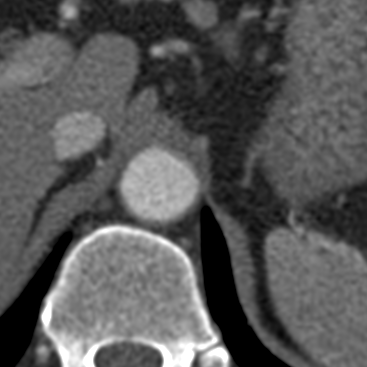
Axial CT angiogram image of the aorta.
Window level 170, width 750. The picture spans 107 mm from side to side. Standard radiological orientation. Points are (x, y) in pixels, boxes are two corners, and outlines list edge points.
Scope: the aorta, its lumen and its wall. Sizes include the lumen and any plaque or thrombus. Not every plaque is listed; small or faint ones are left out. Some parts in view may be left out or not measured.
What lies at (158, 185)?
Patent lumen of the aorta.
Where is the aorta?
Outline (146, 149) (172, 153) (198, 179) (195, 198) (165, 221) (140, 217) (120, 193) (127, 163).
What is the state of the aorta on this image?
Not aneurysmal, dissected or narrowed.
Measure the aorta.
22 x 20 mm.
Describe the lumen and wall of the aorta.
Patent lumen: near 300 HU.